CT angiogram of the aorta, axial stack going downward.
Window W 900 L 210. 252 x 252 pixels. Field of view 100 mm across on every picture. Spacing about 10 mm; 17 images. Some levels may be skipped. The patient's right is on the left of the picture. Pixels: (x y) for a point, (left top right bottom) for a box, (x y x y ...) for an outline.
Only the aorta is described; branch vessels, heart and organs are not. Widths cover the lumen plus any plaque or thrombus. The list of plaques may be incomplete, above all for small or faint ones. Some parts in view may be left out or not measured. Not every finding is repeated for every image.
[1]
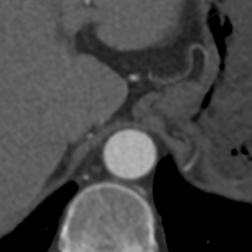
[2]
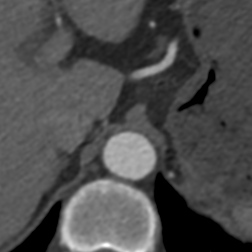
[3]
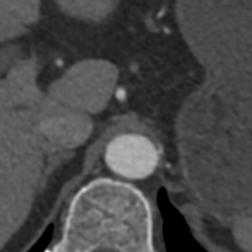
Image 1. Aorta (104 130 154 178): single lumen, without aneurysm or stenosis, 20 x 19 mm.
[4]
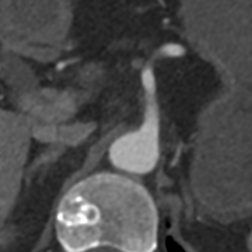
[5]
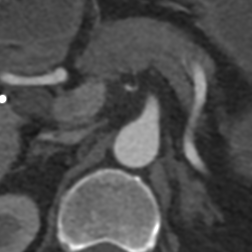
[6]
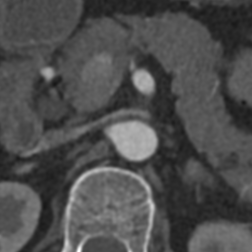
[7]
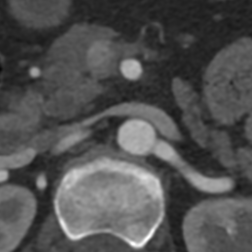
Image 7. Abdominal aorta (118 118 157 155): not aneurysmal, dissected or narrowed, 16 x 14 mm.
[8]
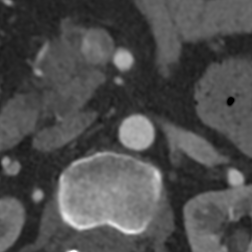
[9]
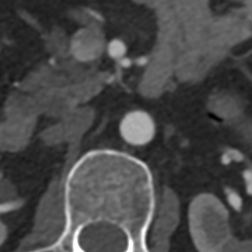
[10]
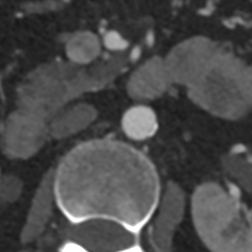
Image 8. Abdominal aorta (119 115 152 148): no aneurysm, dissection or stenosis, measuring 14 by 14 mm.
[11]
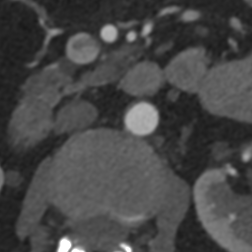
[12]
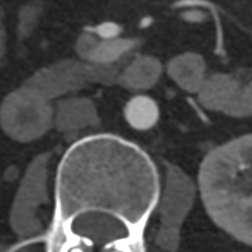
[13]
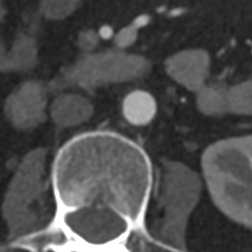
Image 12. Abdominal aorta (126 96 157 128): no aneurysm, dissection or stenosis, measuring 13 by 12 mm.
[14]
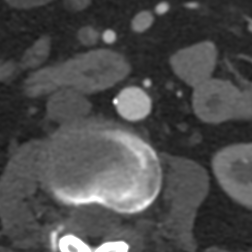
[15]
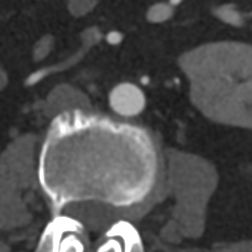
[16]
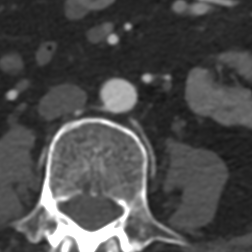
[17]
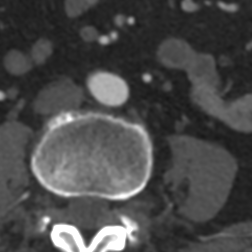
Image 17. Abdominal aorta (89 73 127 104): not aneurysmal, dissected or narrowed, short axis about 12 mm (oblique cut).
Summary:
No aneurysm, dissection or stenosis on these images.